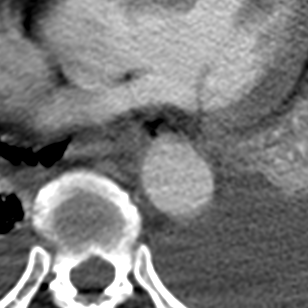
CT angiogram of the chest, axial slice.
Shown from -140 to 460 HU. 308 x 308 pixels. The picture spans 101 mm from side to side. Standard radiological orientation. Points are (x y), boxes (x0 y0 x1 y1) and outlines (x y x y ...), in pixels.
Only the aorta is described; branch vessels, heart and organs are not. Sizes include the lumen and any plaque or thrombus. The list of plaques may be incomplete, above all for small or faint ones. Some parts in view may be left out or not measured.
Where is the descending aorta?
(142 139 213 214).
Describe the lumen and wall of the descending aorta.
Contrast-filled lumen: near 260 HU.
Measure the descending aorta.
26 x 22 mm.
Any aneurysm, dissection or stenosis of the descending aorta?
Single lumen, without aneurysm or stenosis.